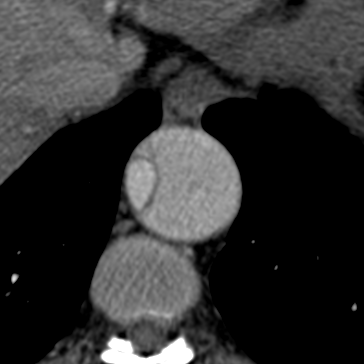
Transverse CT angiography image through the chest.
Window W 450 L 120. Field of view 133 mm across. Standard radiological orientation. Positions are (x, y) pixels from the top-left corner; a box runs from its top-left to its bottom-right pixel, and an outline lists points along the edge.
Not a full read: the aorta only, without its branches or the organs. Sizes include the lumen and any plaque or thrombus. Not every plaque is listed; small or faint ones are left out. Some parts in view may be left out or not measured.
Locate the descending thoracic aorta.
Outline (161, 128) (201, 130) (229, 154) (237, 170) (237, 207) (222, 226) (207, 236) (196, 239) (163, 236) (140, 219) (129, 198) (127, 168) (140, 145).
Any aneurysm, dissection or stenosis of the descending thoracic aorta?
Dissection, with two lumens.
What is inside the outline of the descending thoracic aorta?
True lumen: outline (147, 139) (154, 149) (160, 151) (152, 156) (161, 176) (156, 178) (159, 183) (154, 185) (148, 199) (135, 208) (127, 193) (127, 168) (140, 157) (137, 149), on the right side, near 190 HU. False lumen: (199, 192), near 160 HU.
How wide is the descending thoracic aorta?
42 x 40 mm.